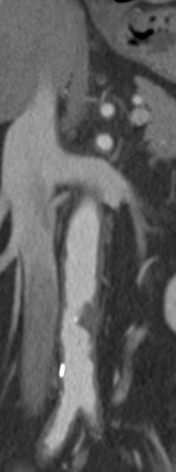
Coronal CT angiogram reformat of the abdominal aorta.
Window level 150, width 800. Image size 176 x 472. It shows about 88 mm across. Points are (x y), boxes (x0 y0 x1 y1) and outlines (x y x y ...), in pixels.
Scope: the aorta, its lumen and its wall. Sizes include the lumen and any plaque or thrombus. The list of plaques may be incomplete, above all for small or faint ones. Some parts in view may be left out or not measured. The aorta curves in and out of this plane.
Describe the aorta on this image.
Abdominal aorta (61 195 105 300): wall thickened by plaque or thrombus, with at most mild narrowing of the lumen, greatest width here about 19 mm. Patent lumen: outline (86 200 93 201 99 219 95 290 90 300 66 300 64 266 67 260 67 248 65 240 73 216), about 300 HU. Non-calcified plaque or thrombus: outline (89 195 94 195 101 201 101 212 105 224 99 264 96 260 100 231 97 207 92 199 87 198 79 206 77 205 78 199).
Abdominal aorta (55 301 101 420): not aneurysmal, dissected or narrowed, greatest width here about 18 mm. Patent lumen: outline (68 301 84 302 77 322 71 322 69 327 82 326 87 331 95 404 89 413 78 408 74 415 57 418 57 411 65 404 62 402 64 348 60 333). Non-calcified plaque or thrombus: (89 318); (98 407). Calcified plaque: (62 370).